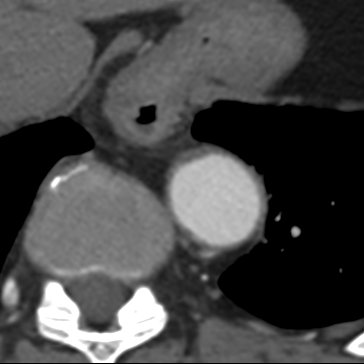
Transverse CT angiography image through the chest.
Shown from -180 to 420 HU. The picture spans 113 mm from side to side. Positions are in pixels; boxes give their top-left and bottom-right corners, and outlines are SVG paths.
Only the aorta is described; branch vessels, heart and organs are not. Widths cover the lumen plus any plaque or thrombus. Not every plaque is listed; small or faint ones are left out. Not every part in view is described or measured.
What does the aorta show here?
Descending aorta: outline M194 148H220L229 152L253 181L260 209L244 238L229 244H209L172 211L168 203V174Z
- finding: single lumen, without aneurysm or stenosis
- size: about 29 mm across
- contrast-filled lumen: near 260 HU
- non-calcified plaque or thrombus: (x=195, y=154), on the right anterior side